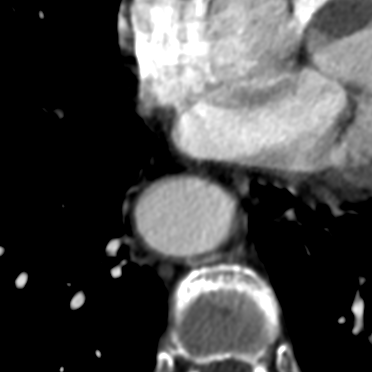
Axial CT angiography image of the chest.
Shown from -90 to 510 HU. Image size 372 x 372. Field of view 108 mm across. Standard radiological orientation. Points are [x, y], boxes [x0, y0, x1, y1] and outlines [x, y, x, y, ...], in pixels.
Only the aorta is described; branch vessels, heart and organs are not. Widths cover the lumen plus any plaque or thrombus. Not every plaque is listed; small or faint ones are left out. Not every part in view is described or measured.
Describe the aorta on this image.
Descending aorta [136, 176, 234, 258]: no aneurysm, dissection or stenosis, short axis about 24 mm (oblique cut).